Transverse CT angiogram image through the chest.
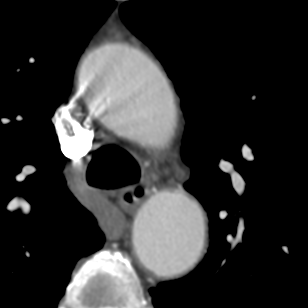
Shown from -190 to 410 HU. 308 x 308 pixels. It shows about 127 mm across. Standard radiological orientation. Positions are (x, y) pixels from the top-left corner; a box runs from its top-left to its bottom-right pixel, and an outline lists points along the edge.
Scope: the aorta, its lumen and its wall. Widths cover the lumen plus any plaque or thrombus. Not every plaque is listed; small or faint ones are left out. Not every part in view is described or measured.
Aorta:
Ascending aorta (79, 44)-(173, 142): not aneurysmal, dissected or narrowed, about 32 mm wide, cut at a slant. Patent lumen: near 240 HU.
Descending aorta (134, 192)-(203, 274): not aneurysmal, dissected or narrowed, short axis about 29 mm (oblique cut). Patent lumen: near 250 HU.
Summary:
No aneurysm, dissection or stenosis here.